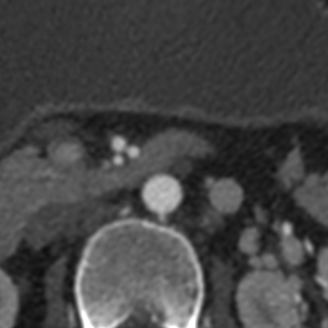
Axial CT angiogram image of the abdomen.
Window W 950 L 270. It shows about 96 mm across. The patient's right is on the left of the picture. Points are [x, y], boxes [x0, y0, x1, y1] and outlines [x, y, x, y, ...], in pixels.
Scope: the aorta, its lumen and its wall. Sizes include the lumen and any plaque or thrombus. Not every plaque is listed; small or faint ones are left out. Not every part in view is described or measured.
Aorta:
Abdominal aorta outline [158, 177, 166, 177, 177, 185, 177, 201, 164, 209, 156, 209, 146, 199, 146, 187]: normal, about 10 mm across. Contrast-filled lumen: about 460 HU.
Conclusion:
Normal aorta here.